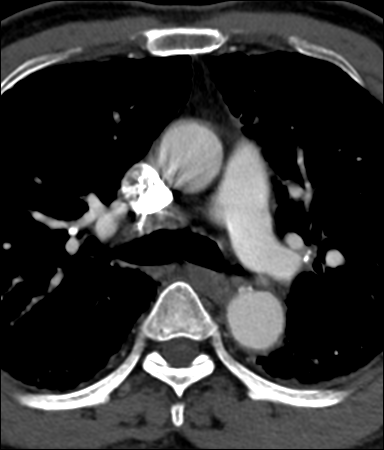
CT angiography of the chest, axial slice.
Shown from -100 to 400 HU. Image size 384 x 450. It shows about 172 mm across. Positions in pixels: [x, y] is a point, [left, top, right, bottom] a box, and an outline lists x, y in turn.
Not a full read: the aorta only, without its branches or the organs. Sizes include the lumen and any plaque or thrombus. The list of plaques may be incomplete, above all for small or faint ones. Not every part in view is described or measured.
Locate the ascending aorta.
[159, 123, 221, 188].
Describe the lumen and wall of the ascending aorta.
Patent lumen: about 230 HU.
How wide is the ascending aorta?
Diameter about 29 mm.
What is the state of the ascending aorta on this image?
Not aneurysmal, dissected or narrowed.
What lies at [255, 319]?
Patent lumen of the descending aorta.
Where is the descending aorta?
[228, 291, 281, 347].
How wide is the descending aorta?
Measuring 26 by 24 mm.
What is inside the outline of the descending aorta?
Patent lumen: about 230 HU.
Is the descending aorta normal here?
No aneurysm, dissection or stenosis.